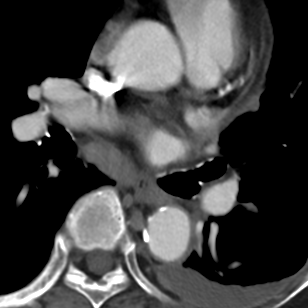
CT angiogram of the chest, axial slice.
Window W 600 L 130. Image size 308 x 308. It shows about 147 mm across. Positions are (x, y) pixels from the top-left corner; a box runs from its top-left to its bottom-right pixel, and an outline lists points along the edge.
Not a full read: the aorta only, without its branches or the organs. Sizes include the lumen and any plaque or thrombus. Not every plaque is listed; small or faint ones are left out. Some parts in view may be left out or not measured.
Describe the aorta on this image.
Proximal ascending aorta: outline (140, 21) (161, 24) (180, 45) (185, 72) (177, 82) (163, 89) (126, 86) (112, 71) (107, 60) (120, 35)
- finding: single lumen, without aneurysm or stenosis
- size: diameter about 34 mm
Descending thoracic aorta: outline (161, 207) (177, 207) (185, 211) (197, 226) (197, 241) (194, 249) (178, 261) (165, 261) (158, 258) (151, 252) (143, 237) (144, 225)
- finding: no aneurysm, dissection or stenosis
- size: diameter about 26 mm
- lumen: (169, 235), about 270 HU
- non-calcified plaque or thrombus: (194, 237), on the left side, near 50 HU
- wall calcification: (146, 238), on the right side; (162, 209), along the anterior wall